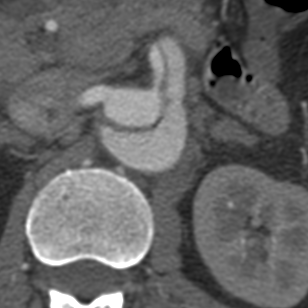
Transverse CT angiography image through the abdomen.
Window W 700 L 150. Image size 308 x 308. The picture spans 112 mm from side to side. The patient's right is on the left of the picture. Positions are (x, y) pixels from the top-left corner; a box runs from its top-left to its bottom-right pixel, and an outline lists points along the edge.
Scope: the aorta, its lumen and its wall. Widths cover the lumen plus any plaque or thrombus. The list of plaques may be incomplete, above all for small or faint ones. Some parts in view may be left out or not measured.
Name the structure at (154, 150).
False lumen of the abdominal aorta.
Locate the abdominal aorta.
(104, 91)-(184, 169).
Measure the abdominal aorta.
About 28 mm wide, cut at a slant.
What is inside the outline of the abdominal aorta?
True lumen: (135, 108), on the right anterior side, near 270 HU. False lumen: (154, 150), on the left posterior side, near 240 HU.
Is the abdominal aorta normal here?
Dissected, with a true and a false lumen.